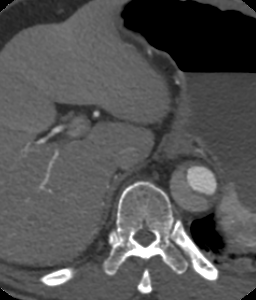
CT angiography of the chest, axial slice.
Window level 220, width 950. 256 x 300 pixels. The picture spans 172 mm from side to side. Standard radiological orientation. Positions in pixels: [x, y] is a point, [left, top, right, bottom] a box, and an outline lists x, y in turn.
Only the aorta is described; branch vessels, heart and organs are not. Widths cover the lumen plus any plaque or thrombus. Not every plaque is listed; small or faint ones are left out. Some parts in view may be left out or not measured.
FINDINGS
Descending aorta outline [188, 163, 200, 163, 207, 166, 215, 174, 218, 181, 218, 193, 215, 200, 207, 208, 200, 211, 188, 211, 181, 208, 173, 200, 170, 193, 170, 181, 173, 174, 181, 166]: dissection, with two lumens, measuring 33 by 33 mm. True lumen: [201, 179], on the left anterior side, about 380 HU. False lumen: outline [175, 172, 179, 180, 191, 194, 206, 198, 215, 197, 215, 200, 207, 208, 200, 211, 188, 211, 181, 208, 173, 200, 170, 193, 170, 181], on the right posterior side, about 160 HU.
Impression:
Dissection of the descending aorta.